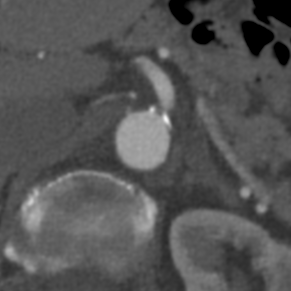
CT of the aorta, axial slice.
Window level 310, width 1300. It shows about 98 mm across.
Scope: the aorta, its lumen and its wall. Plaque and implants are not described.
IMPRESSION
Arterial phase. The aortic blood measures about 470 HU. No aneurysm or dissection.